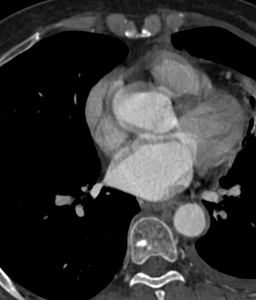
Transverse CT angiography image through the chest.
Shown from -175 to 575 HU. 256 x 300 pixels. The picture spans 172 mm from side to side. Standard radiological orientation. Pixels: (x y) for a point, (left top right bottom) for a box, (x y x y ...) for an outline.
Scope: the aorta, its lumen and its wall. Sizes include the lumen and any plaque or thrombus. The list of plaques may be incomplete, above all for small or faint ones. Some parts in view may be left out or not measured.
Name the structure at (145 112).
Patent lumen of the proximal ascending aorta.
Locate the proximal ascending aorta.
(113 89 175 134).
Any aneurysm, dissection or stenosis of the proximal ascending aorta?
No dissection or stenosis seen; the true width is hard to judge on this cut.
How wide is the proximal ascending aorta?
Short axis about 30 mm (oblique cut).
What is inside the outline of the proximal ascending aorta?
Patent lumen: near 360 HU.
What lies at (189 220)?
Patent lumen of the descending thoracic aorta.
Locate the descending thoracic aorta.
(174 204 204 235).
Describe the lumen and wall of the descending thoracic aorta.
Patent lumen: near 320 HU.
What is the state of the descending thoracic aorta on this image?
Not aneurysmal, dissected or narrowed.
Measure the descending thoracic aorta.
22 x 21 mm.